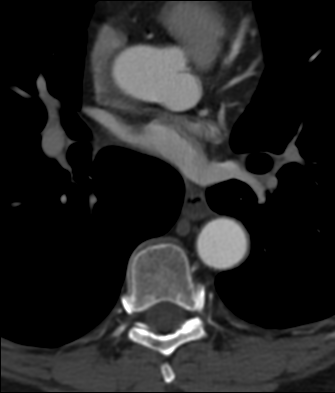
Axial CT angiogram image of the chest.
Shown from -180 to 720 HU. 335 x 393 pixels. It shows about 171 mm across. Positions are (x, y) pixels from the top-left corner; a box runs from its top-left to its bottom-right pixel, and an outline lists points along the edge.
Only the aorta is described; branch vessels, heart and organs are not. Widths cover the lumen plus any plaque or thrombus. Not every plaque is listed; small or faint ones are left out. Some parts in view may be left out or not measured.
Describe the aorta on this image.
Descending aorta: outline (219, 219) (233, 221) (241, 229) (245, 238) (244, 253) (236, 262) (224, 268) (207, 264) (198, 249) (198, 240) (203, 229) (211, 221)
- finding: single lumen, without aneurysm or stenosis
- size: about 25 mm across
- contrast-filled lumen: near 420 HU